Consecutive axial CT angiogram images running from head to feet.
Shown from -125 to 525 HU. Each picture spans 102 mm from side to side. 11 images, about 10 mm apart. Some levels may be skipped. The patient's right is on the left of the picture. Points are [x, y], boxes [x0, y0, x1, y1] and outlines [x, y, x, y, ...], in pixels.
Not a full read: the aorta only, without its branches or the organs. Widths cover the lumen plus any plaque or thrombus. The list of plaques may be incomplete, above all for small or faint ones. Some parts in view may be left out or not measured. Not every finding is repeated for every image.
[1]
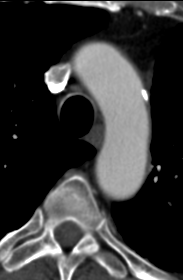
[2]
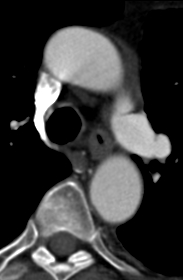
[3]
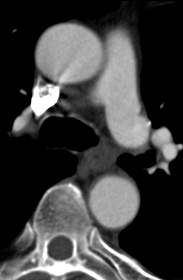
Image 1. Aortic arch outline [90, 43, 104, 43, 114, 48, 135, 71, 148, 94, 148, 100, 144, 104, 148, 120, 144, 172, 138, 187, 130, 195, 124, 197, 115, 197, 108, 194, 101, 187, 97, 177, 97, 160, 106, 137, 105, 116, 93, 94, 73, 67, 76, 54]: no aneurysm, dissection or stenosis, cut lengthwise, about 27 mm wide. Wall calcification: [144, 94].
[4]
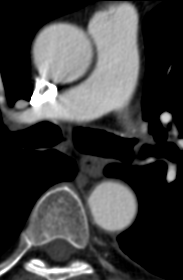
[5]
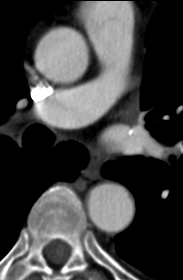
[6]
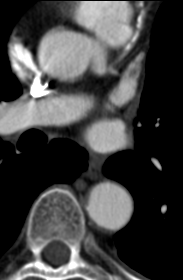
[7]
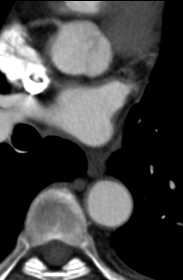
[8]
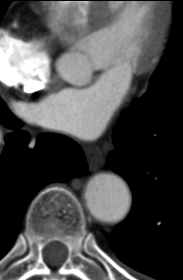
Image 5. Proximal ascending aorta outline [59, 28, 75, 30, 83, 38, 87, 47, 87, 64, 83, 72, 69, 82, 53, 81, 44, 76, 36, 67, 35, 54, 37, 46, 49, 32]: not aneurysmal, dissected or narrowed, about 30 mm across. Descending aorta outline [105, 182, 118, 183, 130, 195, 132, 203, 131, 219, 119, 231, 102, 231, 93, 223, 86, 212, 85, 201, 89, 192, 95, 186]: single lumen, without aneurysm or stenosis, diameter about 28 mm.
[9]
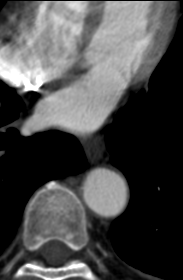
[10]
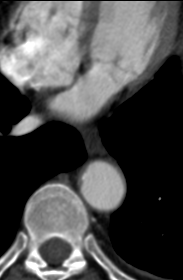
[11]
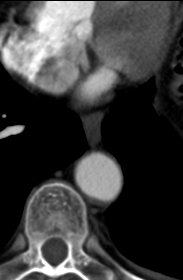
Image 10. Descending aorta outline [96, 156, 110, 158, 122, 170, 125, 185, 124, 197, 116, 207, 107, 211, 100, 211, 91, 207, 79, 191, 79, 170, 88, 160]: not aneurysmal, dissected or narrowed, diameter about 29 mm. Contrast-filled lumen: [103, 187]. Non-calcified plaque or thrombus: [107, 161], along the anterior wall.
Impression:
Mild dilatation of the descending aorta, seen from images 2 to 3. Borderline calibre of the ascending aorta, seen on image 3. No dissection or stenosis on these images. Atherosclerosis, with calcified and non-calcified wall material.